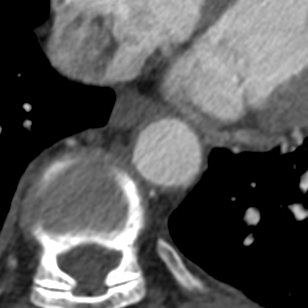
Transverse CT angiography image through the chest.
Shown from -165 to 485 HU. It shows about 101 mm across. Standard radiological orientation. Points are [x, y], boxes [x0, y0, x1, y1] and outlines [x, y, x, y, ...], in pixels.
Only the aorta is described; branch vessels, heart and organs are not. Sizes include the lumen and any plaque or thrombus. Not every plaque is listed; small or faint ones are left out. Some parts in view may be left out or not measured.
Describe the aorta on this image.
Descending aorta outline [162, 119, 181, 121, 200, 144, 197, 171, 185, 183, 154, 183, 146, 179, 133, 162, 139, 136]: not aneurysmal, dissected or narrowed, diameter about 22 mm.